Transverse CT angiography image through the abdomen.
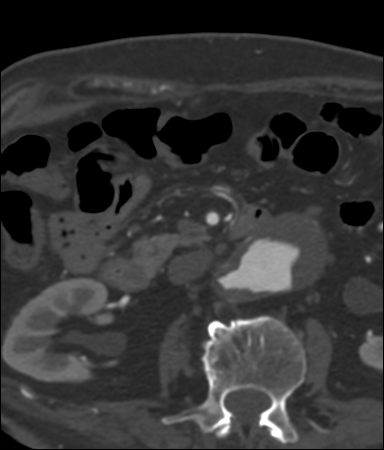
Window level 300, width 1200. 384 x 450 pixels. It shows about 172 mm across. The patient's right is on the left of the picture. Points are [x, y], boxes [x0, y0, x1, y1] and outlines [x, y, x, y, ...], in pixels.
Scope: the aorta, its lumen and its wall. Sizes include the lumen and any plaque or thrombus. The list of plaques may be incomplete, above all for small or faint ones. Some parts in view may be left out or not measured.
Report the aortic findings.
Abdominal aorta outline [279, 215, 305, 216, 323, 231, 327, 241, 327, 263, 323, 273, 311, 285, 300, 290, 268, 291, 257, 297, 242, 299, 223, 297, 216, 288, 219, 264, 231, 252, 242, 249, 248, 241, 249, 234, 262, 221]: aneurysmal dilatation, about 33 mm wide, cut at a slant. Contrast-filled lumen: [266, 267], on the right posterior side, near 460 HU. Non-calcified wall material: outline [242, 249, 245, 249, 245, 252, 240, 259, 239, 267, 221, 278, 216, 278, 219, 264, 231, 252], on the right side; outline [216, 282, 225, 288, 248, 288, 252, 291, 262, 291, 262, 294, 257, 297, 227, 299, 218, 292], on the right posterior side; outline [279, 215, 305, 216, 311, 219, 326, 237, 326, 267, 311, 285, 300, 290, 288, 291, 291, 284, 291, 263, 299, 253, 294, 246, 274, 240, 258, 239, 246, 247, 248, 240, 255, 236, 255, 228, 262, 221], on the left anterior side.